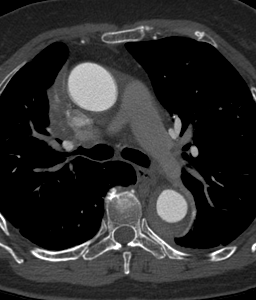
Axial CT angiography image of the chest.
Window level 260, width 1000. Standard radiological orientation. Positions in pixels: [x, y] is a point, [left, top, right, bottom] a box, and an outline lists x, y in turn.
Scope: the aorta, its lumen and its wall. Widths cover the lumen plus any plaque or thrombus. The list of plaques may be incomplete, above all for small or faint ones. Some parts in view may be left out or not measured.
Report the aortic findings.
Ascending aorta: [68, 63, 116, 110]
- finding: no dissection or stenosis seen
Descending aorta: [148, 186, 190, 235]
- finding: non-enhancing thickening of the wall
- lumen: [171, 206], 45% of the cross-section
- wall thickening: [164, 227], nearly circumferential, about 80 HU